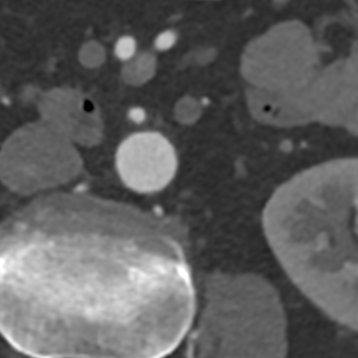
Transverse CT angiogram image through the abdomen.
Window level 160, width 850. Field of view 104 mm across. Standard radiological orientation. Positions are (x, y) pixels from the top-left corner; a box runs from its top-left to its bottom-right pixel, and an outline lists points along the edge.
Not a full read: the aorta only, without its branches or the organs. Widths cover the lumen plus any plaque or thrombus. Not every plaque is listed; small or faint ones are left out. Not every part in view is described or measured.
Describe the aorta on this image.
Abdominal aorta outline (138, 133) (157, 133) (173, 154) (171, 177) (151, 190) (129, 185) (117, 166) (119, 147): single lumen, without aneurysm or stenosis, diameter about 17 mm. Patent lumen: about 320 HU.